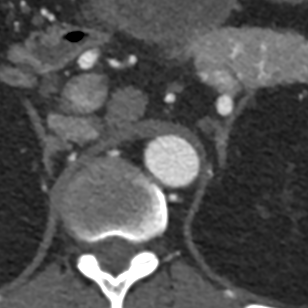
CT angiography of the aorta, axial slice.
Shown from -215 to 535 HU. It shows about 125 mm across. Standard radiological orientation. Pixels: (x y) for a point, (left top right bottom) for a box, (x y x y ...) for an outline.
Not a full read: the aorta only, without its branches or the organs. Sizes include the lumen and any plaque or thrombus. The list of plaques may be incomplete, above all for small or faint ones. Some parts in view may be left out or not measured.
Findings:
Aorta (146 136 198 185): normal, 23 x 19 mm.
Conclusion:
Normal aorta here.